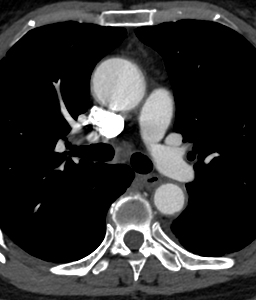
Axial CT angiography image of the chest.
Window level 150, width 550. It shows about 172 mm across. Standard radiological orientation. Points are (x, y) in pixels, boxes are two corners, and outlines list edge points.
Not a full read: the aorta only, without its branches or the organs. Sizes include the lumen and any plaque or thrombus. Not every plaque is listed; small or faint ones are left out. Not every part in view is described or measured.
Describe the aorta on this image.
[{"segment": "ascending aorta", "location": "outline (112, 59) (121, 59) (129, 62) (135, 67) (141, 78) (143, 87) (142, 96) (134, 106) (128, 109) (111, 111) (97, 96) (94, 90) (94, 78) (97, 69) (104, 62)", "finding": "single lumen, without aneurysm or stenosis", "size": "about 34 mm across", "contrast-filled lumen": "about 290 HU"},
{"segment": "descending thoracic aorta", "location": "outline (166, 181) (172, 181) (179, 184) (186, 195) (186, 201) (183, 208) (173, 215) (166, 215) (159, 212) (152, 201) (152, 195) (155, 188)", "finding": "not aneurysmal, dissected or narrowed", "size": "diameter about 23 mm", "contrast-filled lumen": "(169, 198), near 280 HU"}]